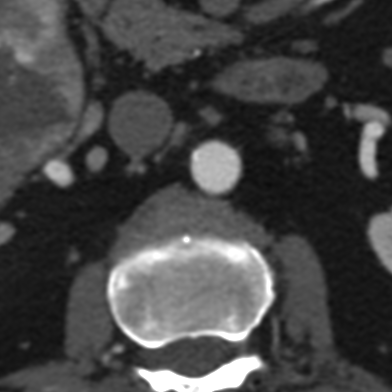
Axial CT angiography image of the abdomen.
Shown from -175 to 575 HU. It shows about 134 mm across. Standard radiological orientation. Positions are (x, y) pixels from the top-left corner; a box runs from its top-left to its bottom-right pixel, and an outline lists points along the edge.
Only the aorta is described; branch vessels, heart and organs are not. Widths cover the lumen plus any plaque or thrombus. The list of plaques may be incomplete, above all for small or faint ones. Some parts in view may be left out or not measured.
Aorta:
Abdominal aorta outline (207, 143) (222, 143) (238, 157) (238, 174) (234, 182) (220, 192) (203, 188) (192, 171) (192, 154): no aneurysm, dissection or stenosis, 17 x 16 mm.
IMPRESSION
No aneurysm, dissection or stenosis here.